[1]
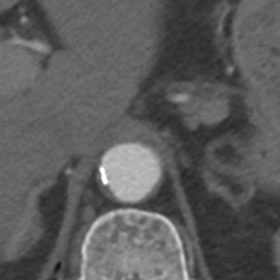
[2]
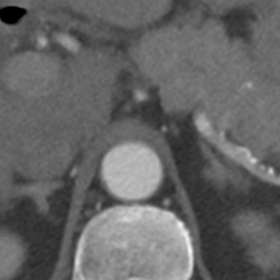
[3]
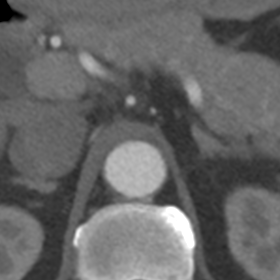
CT angiography of the aorta, axial stack going downward.
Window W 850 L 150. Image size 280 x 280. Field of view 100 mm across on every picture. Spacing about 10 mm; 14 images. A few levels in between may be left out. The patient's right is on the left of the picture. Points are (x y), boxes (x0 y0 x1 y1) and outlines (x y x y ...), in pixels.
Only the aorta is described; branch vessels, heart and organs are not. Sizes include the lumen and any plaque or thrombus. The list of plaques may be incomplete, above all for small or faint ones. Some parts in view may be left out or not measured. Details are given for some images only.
Image 2. Aorta (100 143 161 200): no aneurysm, dissection or stenosis, 22 x 21 mm.
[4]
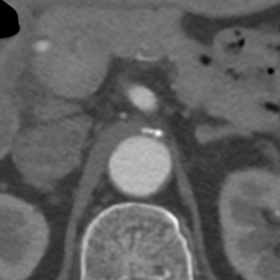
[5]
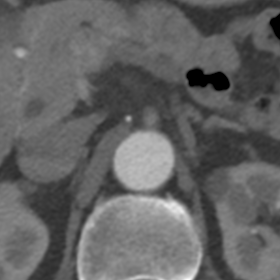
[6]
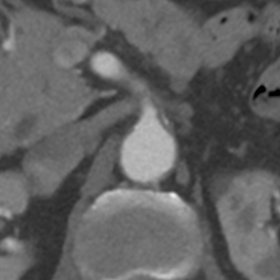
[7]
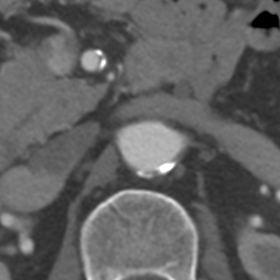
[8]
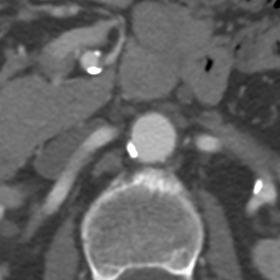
Image 4. Aorta (109 132 170 194): single lumen, without aneurysm or stenosis, about 22 mm across.
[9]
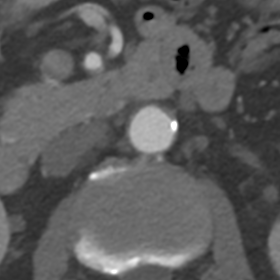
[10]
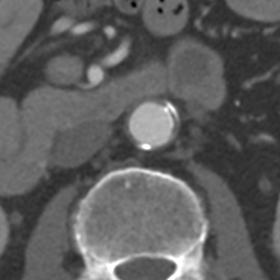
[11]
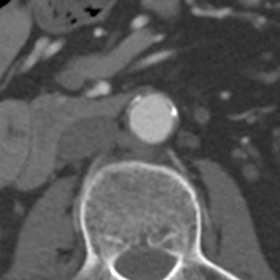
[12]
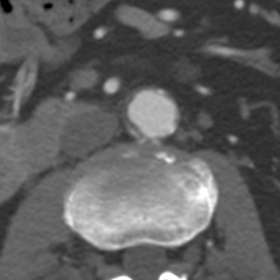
Image 11. Abdominal aorta (126 94 177 142): not aneurysmal, dissected or narrowed, 19 x 18 mm. Calcified plaque: (174 112), along the left wall.
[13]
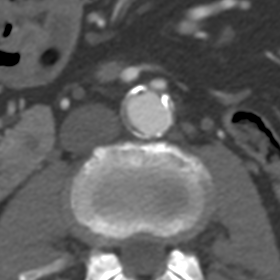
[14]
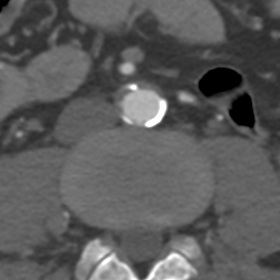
Image 14. Abdominal aorta (118 83 166 127): not aneurysmal, dissected or narrowed, about 17 mm across. Calcified plaque: (127 120), along the right posterior wall; (133 87), along the right anterior wall; (157 119), on the left posterior side.
IMPRESSION
No aneurysm, dissection or stenosis on these images. Atherosclerosis, with aortic wall calcification.